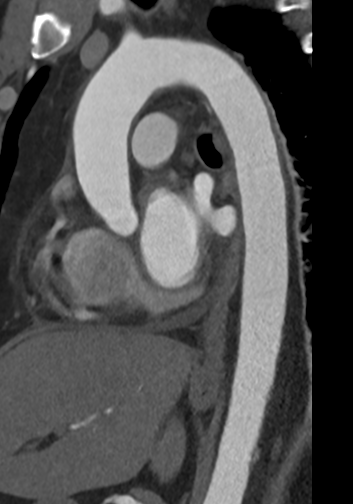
Oblique sagittal (candy-cane) CT angiography reformat of the thoracic aorta.
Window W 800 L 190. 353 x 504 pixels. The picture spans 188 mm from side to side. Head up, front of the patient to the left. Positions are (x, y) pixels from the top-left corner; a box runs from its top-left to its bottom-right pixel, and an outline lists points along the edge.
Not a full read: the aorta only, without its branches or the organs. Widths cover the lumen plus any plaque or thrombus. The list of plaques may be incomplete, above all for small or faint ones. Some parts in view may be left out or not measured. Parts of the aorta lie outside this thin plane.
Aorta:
Aorta from the ascending part to the descending thoracic part outline (124, 36) (192, 40) (221, 49) (258, 89) (276, 143) (285, 190) (287, 290) (272, 385) (241, 503) (203, 503) (229, 412) (245, 257) (233, 151) (219, 119) (201, 90) (181, 82) (148, 97) (127, 135) (130, 197) (137, 214) (128, 236) (107, 226) (77, 177) (77, 106): single lumen, without aneurysm or stenosis, up to about 31 mm wide on this picture.
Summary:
No aneurysm, dissection or stenosis here.